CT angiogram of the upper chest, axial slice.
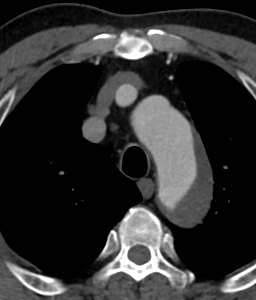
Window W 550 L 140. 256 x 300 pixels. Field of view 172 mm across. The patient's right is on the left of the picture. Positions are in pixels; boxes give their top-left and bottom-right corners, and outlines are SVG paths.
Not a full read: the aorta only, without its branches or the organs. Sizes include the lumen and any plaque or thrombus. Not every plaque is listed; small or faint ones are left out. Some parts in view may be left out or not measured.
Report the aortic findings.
Aortic arch outline M151 94H160L164 96L194 127L202 143L211 169L212 184L209 208L202 219L193 227H182L172 223L158 208L155 202L157 174L153 159L147 147L137 139L130 125L131 107Z: wall partly thickened by non-enhancing material, cut lengthwise, about 37 mm wide. Contrast-filled lumen: outline M154 95L163 97L168 104L187 121L192 137V148L196 168L195 176L184 194L175 202L173 208L165 205L159 197L160 182L157 164L151 151L140 140L132 124V115L138 105L145 99Z. Wall thickening: outline M192 126L199 136L211 169V200L209 208L199 222L193 227H182L172 223L163 215L155 202V195L158 181L159 199L165 206L173 209L195 179L197 168Z.